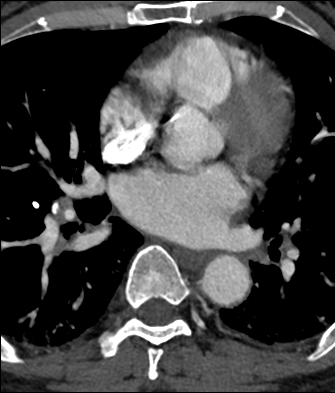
CT angiogram of the chest, axial slice.
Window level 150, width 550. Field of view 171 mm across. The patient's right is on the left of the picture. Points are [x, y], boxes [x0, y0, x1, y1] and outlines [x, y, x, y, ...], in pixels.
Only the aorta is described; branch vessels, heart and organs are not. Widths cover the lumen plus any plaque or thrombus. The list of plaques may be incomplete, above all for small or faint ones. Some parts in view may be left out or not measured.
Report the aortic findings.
Descending aorta outline [221, 257, 234, 257, 245, 268, 248, 275, 248, 287, 244, 294, 239, 299, 228, 303, 219, 303, 212, 299, 202, 285, 206, 268, 216, 258]: single lumen, without aneurysm or stenosis, measuring 24 by 24 mm. Patent lumen: about 240 HU.